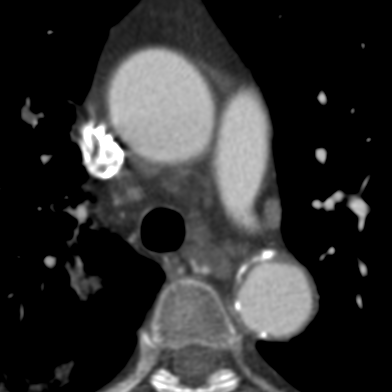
CT angiography of the chest, axial slice.
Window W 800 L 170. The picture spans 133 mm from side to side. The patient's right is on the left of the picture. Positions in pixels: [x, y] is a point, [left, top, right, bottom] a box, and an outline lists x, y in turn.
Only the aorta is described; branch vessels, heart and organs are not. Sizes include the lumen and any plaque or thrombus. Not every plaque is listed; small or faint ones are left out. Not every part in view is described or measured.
Aorta:
Ascending aorta outline [151, 49, 174, 53, 188, 63, 202, 79, 210, 97, 212, 125, 208, 139, 186, 159, 159, 161, 139, 153, 111, 121, 111, 87, 115, 75, 131, 57]: single lumen, without aneurysm or stenosis, short axis about 33 mm (oblique cut).
Descending aorta outline [261, 249, 275, 249, 291, 257, 315, 290, 313, 313, 293, 331, 271, 337, 262, 337, 233, 307, 235, 271]: no aneurysm, dissection or stenosis, measuring 30 by 27 mm. Lumen: outline [266, 263, 294, 266, 303, 275, 309, 290, 309, 311, 289, 333, 273, 335, 270, 329, 260, 325, 252, 329, 241, 317, 241, 289, 253, 269], about 330 HU. Non-calcified plaque or thrombus: [238, 286], on the right side; [284, 260], on the anterior side. Calcified plaque: [237, 305], along the right wall; [263, 334], on the posterior side; [267, 254], along the right anterior wall.
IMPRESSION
No aneurysm, dissection or stenosis here. Atherosclerosis, with calcified plaque and non-calcified plaque or thrombus.